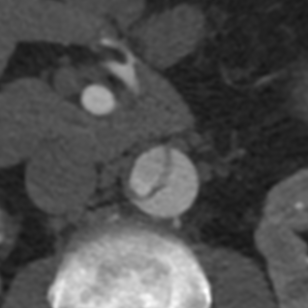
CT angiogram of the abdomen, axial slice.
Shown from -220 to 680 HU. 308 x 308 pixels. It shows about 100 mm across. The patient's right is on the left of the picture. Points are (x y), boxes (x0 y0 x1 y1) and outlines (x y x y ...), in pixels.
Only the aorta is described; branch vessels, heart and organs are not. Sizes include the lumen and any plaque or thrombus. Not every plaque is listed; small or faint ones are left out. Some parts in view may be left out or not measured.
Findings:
Abdominal aorta (130 149 197 216): dissection, with two lumens, 23 x 22 mm. True lumen: outline (151 149 164 151 162 175 166 182 153 185 144 196 139 196 130 185 130 176 136 162), on the right anterior side; outline (162 188 166 189 163 202 147 210 138 205), on the right posterior side. False lumen: outline (172 150 189 160 195 170 197 187 193 199 188 200 180 212 159 214 154 207 167 199 167 168 171 164), on the left side, near 290 HU.
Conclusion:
Dissection of the abdominal aorta.